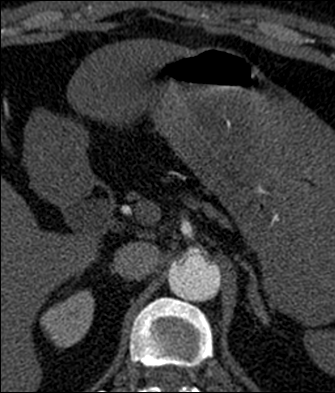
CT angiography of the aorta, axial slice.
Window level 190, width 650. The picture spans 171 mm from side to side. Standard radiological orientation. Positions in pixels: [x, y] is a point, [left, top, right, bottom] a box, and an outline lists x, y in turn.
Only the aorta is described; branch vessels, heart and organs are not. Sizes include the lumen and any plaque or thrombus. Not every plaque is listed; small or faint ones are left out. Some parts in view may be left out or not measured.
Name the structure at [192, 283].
False lumen of the aorta.
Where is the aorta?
[169, 249, 219, 300].
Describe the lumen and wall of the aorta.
True lumen: [189, 253], on the anterior side, near 240 HU. False lumen: [192, 283], about 300 HU.
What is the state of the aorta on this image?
Dissected, with a true and a false lumen.
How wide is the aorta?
27 x 25 mm.